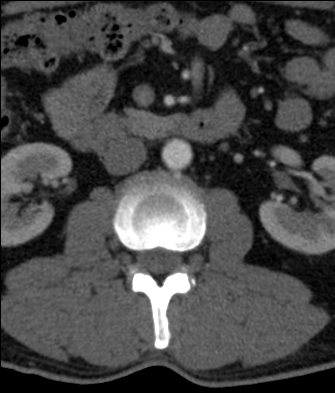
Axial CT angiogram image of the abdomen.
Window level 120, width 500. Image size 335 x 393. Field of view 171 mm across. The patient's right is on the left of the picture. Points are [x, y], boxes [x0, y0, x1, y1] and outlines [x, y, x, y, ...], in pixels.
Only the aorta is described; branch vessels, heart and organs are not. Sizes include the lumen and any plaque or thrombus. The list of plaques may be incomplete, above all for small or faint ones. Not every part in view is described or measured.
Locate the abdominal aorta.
[164, 140, 190, 168].
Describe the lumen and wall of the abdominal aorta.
Patent lumen: near 200 HU.
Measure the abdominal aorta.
15 x 14 mm.
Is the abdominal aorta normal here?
No aneurysm, dissection or stenosis.